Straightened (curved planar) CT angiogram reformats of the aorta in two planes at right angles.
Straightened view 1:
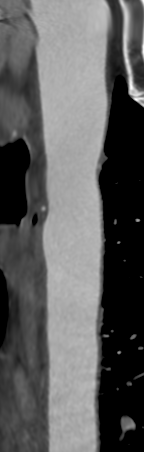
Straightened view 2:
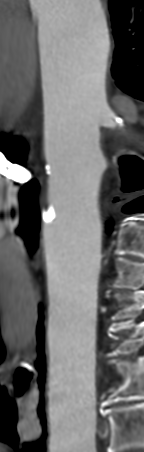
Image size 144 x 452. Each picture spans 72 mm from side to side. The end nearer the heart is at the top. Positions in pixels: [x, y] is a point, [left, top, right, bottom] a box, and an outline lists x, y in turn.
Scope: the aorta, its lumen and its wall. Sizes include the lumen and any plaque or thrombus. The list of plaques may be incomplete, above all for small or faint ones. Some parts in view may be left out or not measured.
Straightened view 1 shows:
Aorta from the ascending part to the descending thoracic part: [32, 0, 108, 451]
- finding: not aneurysmal, dissected or narrowed
- size: up to about 34 mm wide on this picture
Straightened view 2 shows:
Aorta from the ascending part to the descending thoracic part: [31, 0, 112, 451]
- finding: single lumen, without aneurysm or stenosis
- size: up to about 34 mm wide on this picture
- calcified plaque: [47, 167]; [47, 217]
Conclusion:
No aneurysm, dissection or stenosis here. Atherosclerosis, with calcified plaque.